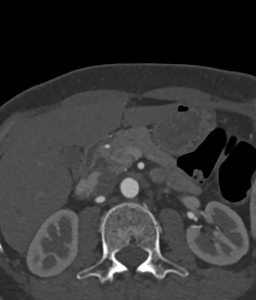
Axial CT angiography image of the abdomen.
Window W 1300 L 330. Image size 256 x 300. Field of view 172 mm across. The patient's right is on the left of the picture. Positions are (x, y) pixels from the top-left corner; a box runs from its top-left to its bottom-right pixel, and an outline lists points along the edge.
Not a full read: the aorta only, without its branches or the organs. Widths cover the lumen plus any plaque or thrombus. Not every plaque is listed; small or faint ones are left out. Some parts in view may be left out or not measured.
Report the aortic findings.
Abdominal aorta: outline (125, 179) (132, 179) (137, 184) (137, 191) (132, 196) (127, 196) (122, 191) (122, 183)
- finding: single lumen, without aneurysm or stenosis
- size: measuring 13 by 11 mm